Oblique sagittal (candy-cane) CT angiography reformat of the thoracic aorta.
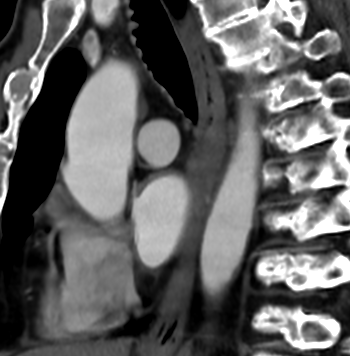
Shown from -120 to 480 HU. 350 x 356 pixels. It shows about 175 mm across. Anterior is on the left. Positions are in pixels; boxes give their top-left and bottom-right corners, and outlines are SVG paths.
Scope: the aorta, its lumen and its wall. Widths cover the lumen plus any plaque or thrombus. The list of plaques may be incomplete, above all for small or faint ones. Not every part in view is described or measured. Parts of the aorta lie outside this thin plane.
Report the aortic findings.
Ascending aorta outline M112 61L125 65L133 74L136 90L135 114L131 128V157L127 168L123 207L118 214H114L109 219L105 217L102 219L90 214L75 198L63 176V168L69 161L67 126L73 108L89 80L104 65Z: single lumen, without aneurysm or stenosis, greatest width here about 32 mm.
Descending thoracic aorta outline M247 113L250 116L251 128L257 141L253 171L255 189L250 225L241 254L228 278L211 288L205 283L202 271L204 235L228 170L238 152L241 124L247 121Z: single lumen, without aneurysm or stenosis, greatest width here about 20 mm.